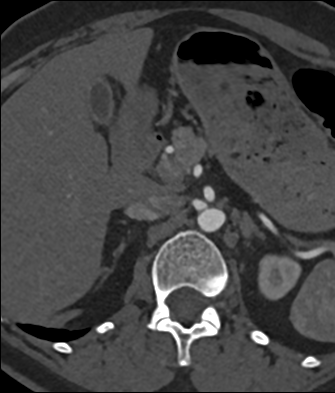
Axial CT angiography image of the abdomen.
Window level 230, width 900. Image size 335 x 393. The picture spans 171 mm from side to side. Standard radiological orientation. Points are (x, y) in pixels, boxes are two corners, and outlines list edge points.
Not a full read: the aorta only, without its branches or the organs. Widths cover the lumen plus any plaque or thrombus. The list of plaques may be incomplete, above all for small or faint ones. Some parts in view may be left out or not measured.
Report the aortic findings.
[{"segment": "abdominal aorta", "location": "outline (206, 210) (217, 210) (223, 214) (223, 222) (213, 230) (206, 230) (199, 223) (199, 216)", "finding": "single lumen, without aneurysm or stenosis", "size": "13 x 11 mm"}]